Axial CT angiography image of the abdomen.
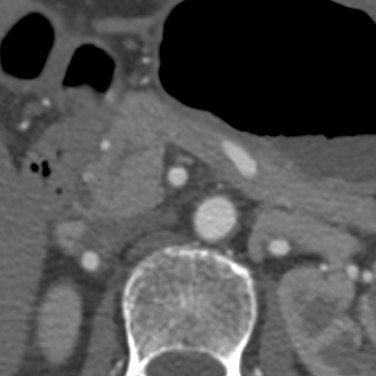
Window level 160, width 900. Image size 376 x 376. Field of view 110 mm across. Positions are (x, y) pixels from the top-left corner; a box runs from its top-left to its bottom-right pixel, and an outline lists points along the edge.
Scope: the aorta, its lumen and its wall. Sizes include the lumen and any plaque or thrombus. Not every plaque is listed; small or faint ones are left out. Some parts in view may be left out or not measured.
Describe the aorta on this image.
Abdominal aorta outline (215, 195) (223, 195) (233, 205) (236, 223) (222, 238) (207, 240) (195, 230) (195, 212): single lumen, without aneurysm or stenosis, measuring 14 by 12 mm.